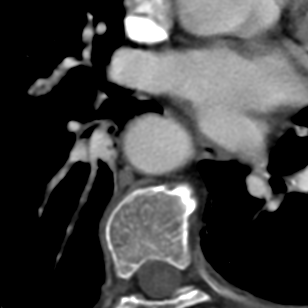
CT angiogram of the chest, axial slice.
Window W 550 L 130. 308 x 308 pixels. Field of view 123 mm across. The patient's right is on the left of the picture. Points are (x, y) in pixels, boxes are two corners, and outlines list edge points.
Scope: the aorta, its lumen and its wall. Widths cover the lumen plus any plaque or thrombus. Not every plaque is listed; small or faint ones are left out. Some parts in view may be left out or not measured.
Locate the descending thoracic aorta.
(125, 115)-(191, 173).
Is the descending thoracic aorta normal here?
Single lumen, without aneurysm or stenosis.
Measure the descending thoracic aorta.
About 23 mm wide, cut at a slant.
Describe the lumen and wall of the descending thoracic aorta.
Patent lumen: near 230 HU.